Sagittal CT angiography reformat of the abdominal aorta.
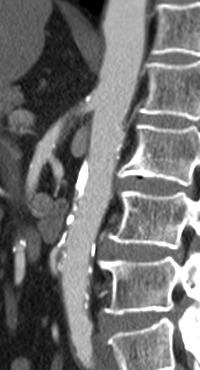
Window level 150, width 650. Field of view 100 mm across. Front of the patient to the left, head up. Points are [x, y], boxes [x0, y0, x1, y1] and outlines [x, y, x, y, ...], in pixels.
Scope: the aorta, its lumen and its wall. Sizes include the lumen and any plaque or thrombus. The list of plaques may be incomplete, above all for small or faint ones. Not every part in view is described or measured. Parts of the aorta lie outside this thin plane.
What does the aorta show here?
[{"segment": "aorta from the descending thoracic part to the abdominal part", "location": "outline [110, 0, 145, 0, 142, 55, 120, 123, 124, 136, 109, 198, 92, 241, 96, 251, 87, 263, 92, 272, 85, 319, 91, 326, 71, 326, 57, 266, 59, 244, 69, 227, 78, 175, 90, 156, 96, 111, 86, 107, 86, 97, 102, 80]", "finding": "not aneurysmal, dissected or narrowed", "size": "up to about 20 mm wide on this picture", "wall calcification": "[62, 241]; [83, 175]; [86, 296]; [88, 98]; [90, 270]; [93, 249]"}]